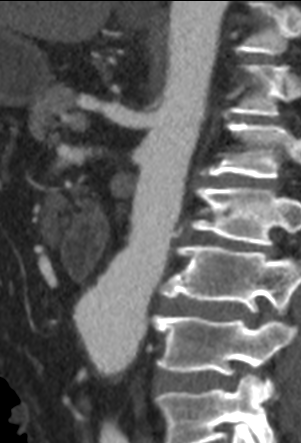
CT angiogram of the abdomen, sagittal view.
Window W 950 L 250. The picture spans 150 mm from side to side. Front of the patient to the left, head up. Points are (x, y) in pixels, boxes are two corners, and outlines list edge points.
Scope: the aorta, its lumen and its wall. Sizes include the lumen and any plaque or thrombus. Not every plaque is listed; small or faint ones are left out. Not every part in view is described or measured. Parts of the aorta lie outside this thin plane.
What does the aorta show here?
Aorta from the diaphragm to the abdominal part: outline (173, 1) (229, 1) (219, 21) (214, 59) (205, 90) (203, 119) (183, 178) (179, 210) (182, 213) (176, 228) (178, 238) (174, 240) (176, 246) (171, 249) (132, 224) (132, 215) (141, 169) (133, 155) (149, 132) (147, 117) (157, 109) (167, 83) (168, 28)
- finding: not aneurysmal, dissected or narrowed
- size: up to about 25 mm wide on this picture
- non-calcified plaque or thrombus: (171, 244)
Abdominal aorta: outline (132, 225) (170, 248) (172, 261) (152, 288) (146, 305) (147, 324) (138, 340) (135, 356) (123, 371) (105, 374) (97, 369) (72, 317) (82, 296) (97, 284) (116, 255) (128, 246)
- finding: aneurysmal
- size: greatest width here about 34 mm
- non-calcified plaque or thrombus: (169, 258), about 70 HU